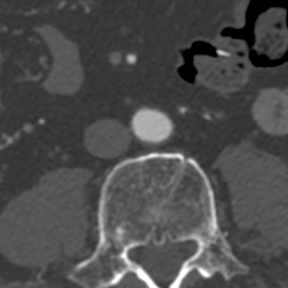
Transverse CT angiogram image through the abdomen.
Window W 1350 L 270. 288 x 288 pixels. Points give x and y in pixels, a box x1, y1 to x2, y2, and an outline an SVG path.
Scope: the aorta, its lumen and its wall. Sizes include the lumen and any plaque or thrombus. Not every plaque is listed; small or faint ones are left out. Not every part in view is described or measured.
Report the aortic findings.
Abdominal aorta: x1=133 y1=110 x2=169 y2=139
- finding: not aneurysmal, dissected or narrowed